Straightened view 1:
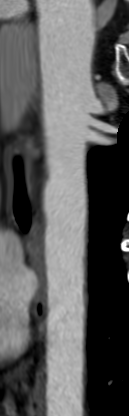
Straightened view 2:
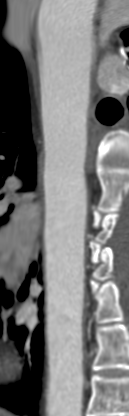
CT angiogram: the aorta straightened along its center line, two perpendicular views.
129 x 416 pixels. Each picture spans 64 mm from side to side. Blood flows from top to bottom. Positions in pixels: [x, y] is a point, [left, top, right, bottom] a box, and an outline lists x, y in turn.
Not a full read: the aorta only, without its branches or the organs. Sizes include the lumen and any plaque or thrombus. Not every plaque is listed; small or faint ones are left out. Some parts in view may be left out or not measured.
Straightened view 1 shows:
Aorta from the ascending part to the descending thoracic part: outline [37, 0, 90, 0, 94, 11, 89, 79, 94, 95, 104, 109, 92, 116, 90, 128, 97, 133, 97, 138, 84, 142, 82, 157, 86, 211, 82, 259, 81, 415, 47, 415, 49, 305, 44, 197, 50, 170, 43, 124]
- finding: unremarkable
- size: greatest width here about 28 mm
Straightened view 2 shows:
Aorta from the ascending part to the descending thoracic part: outline [42, 0, 94, 0, 96, 2, 91, 19, 94, 45, 88, 75, 89, 94, 83, 162, 86, 209, 83, 236, 82, 279, 84, 286, 80, 325, 83, 381, 80, 415, 48, 415, 47, 410, 50, 367, 44, 239, 46, 153, 39, 69, 41, 47, 38, 35, 38, 15]
- finding: unremarkable
- size: greatest width here about 27 mm
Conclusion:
Normal aorta here.